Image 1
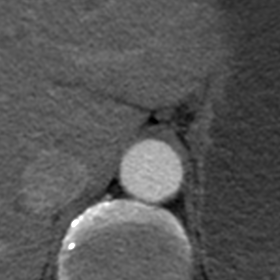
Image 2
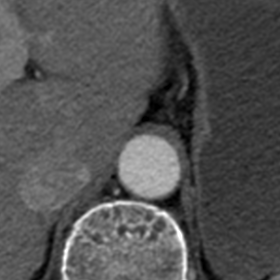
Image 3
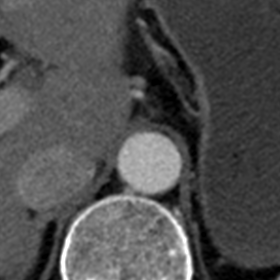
Consecutive axial CT angiogram images running from head to feet.
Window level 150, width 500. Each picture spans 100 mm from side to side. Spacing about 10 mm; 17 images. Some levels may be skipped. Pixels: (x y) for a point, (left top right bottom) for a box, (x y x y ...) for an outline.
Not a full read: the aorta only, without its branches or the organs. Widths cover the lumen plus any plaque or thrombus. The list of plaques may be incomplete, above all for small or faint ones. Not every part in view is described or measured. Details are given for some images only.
Image 3. Abdominal aorta (117 132 181 192): no aneurysm, dissection or stenosis, about 23 mm across.
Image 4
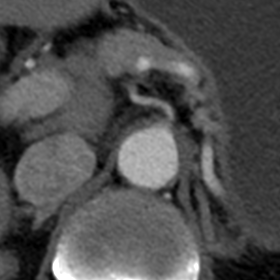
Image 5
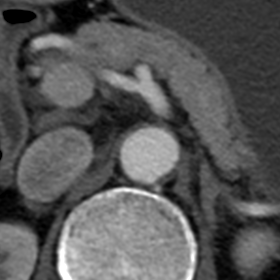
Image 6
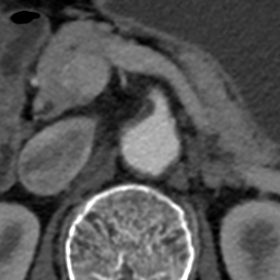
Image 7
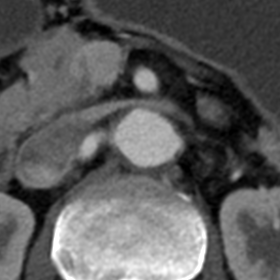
Image 7. Abdominal aorta (109 113 177 172): single lumen, without aneurysm or stenosis, about 23 mm across.
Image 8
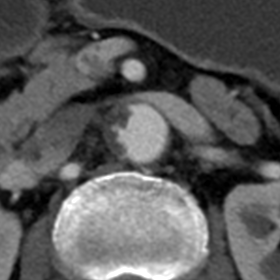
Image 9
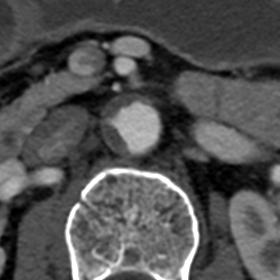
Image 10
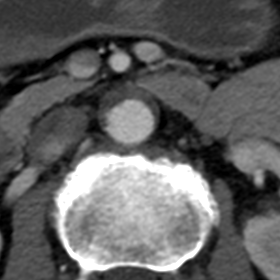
Image 8. Abdominal aorta (103 103 166 162): not aneurysmal, dissected or narrowed, measuring 24 by 21 mm. Contrast-filled lumen: (145 135), along the left wall. Non-calcified plaque or thrombus: (119 115), on the right anterior side.
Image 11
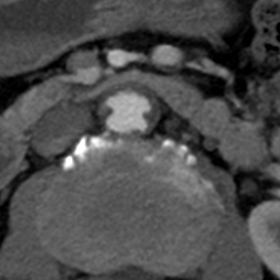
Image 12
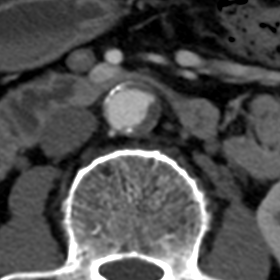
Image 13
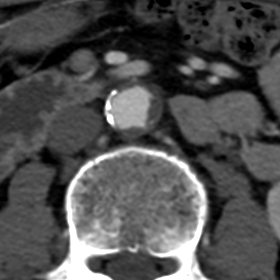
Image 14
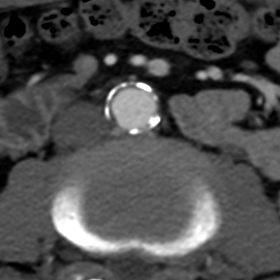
Image 12. Abdominal aorta (105 83 161 134): no aneurysm, dissection or stenosis, measuring 21 by 19 mm. Contrast-filled lumen: (127 109). Non-calcified plaque or thrombus: (143 87), on the left anterior side; (153 113), along the left posterior wall. Wall calcification: (118 87), on the right anterior side.
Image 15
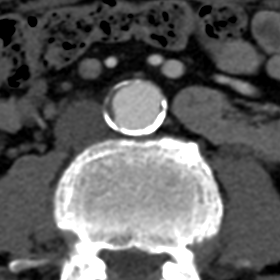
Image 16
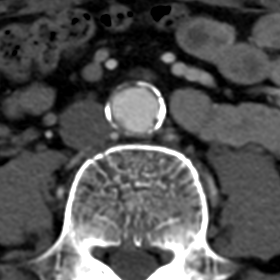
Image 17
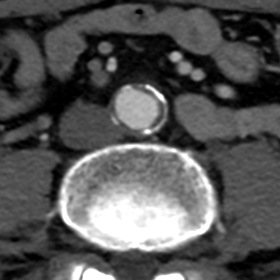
Image 17. Abdominal aorta (111 81 166 134): no aneurysm, dissection or stenosis, measuring 21 by 18 mm. Wall calcification: (147 131), along the left posterior wall; (160 96), along the left anterior wall.
Impression:
No aneurysm, dissection or stenosis on these images. Atherosclerosis, with calcified plaque and non-calcified plaque or thrombus.